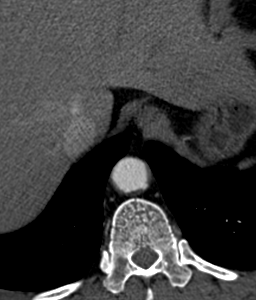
Transverse CT angiography image through the aorta.
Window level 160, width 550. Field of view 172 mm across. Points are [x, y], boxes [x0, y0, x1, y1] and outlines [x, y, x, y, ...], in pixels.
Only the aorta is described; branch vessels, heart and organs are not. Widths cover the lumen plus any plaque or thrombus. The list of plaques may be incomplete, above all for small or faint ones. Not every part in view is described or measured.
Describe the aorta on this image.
Aorta: outline [126, 158, 143, 161, 150, 168, 150, 182, 140, 193, 121, 193, 115, 190, 111, 185, 111, 171, 121, 160]
- finding: single lumen, without aneurysm or stenosis
- size: measuring 28 by 25 mm
- contrast-filled lumen: [130, 174], about 260 HU
- non-calcified wall material: [114, 185], along the right posterior wall; [136, 192], on the posterior side; [148, 173], on the left side